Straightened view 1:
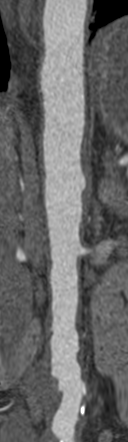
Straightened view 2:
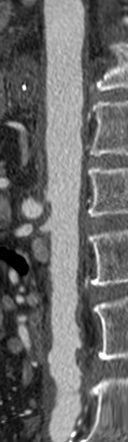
CT angiogram: the aorta straightened along its center line, two perpendicular views.
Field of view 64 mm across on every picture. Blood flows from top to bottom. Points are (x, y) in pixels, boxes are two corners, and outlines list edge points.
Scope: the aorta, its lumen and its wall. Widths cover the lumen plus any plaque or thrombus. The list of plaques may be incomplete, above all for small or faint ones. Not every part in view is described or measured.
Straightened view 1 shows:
Aorta from the descending thoracic part to the abdominal part (41, 0)-(87, 441): no aneurysm, dissection or stenosis, greatest width here about 20 mm. Non-calcified wall material: outline (49, 317) (52, 318) (50, 328) (53, 333) (50, 338) (50, 359) (46, 357) (46, 322); outline (48, 363) (51, 364) (50, 373) (57, 379) (58, 389) (62, 392) (62, 400) (53, 416) (51, 427) (58, 441) (50, 440) (44, 415) (46, 407) (42, 403) (42, 388) (45, 382) (44, 377) (47, 375) (45, 368); outline (79, 410) (83, 415) (80, 428) (75, 434) (74, 425) (78, 419).
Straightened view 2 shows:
Aorta from the descending thoracic part to the abdominal part (42, 0)-(85, 441): single lumen, without aneurysm or stenosis, greatest width here about 20 mm. Non-calcified wall material: (50, 393); (82, 391). Wall calcification: (70, 441); (73, 434).
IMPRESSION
No aneurysm, dissection or stenosis here. Atherosclerosis, with calcified and non-calcified wall material.